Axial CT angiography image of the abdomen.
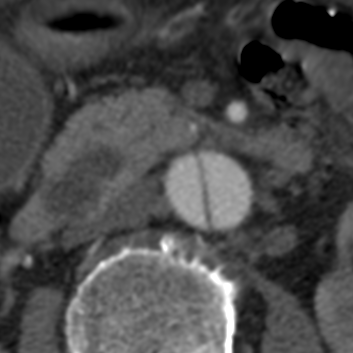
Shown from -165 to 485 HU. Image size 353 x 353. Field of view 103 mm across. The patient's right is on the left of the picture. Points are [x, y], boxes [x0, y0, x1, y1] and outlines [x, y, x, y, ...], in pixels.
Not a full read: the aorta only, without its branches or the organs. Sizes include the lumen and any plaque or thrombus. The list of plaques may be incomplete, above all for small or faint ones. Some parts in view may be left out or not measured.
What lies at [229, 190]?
False lumen of the abdominal aorta.
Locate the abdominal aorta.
[169, 156, 251, 224].
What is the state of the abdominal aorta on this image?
Dissection, with two lumens.
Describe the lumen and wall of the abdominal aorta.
True lumen: [184, 187], along the right wall, about 240 HU. False lumen: [229, 190], along the left wall, about 240 HU.
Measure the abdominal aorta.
Measuring 25 by 20 mm.